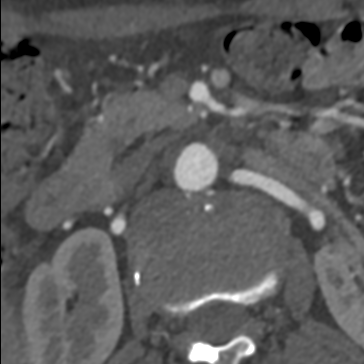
CT angiogram of the abdomen, axial slice.
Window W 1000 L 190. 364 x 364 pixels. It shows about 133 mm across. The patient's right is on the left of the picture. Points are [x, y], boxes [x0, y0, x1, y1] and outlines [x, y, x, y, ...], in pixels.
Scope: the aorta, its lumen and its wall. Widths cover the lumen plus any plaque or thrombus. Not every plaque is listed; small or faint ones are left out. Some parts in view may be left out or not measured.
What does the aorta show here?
Abdominal aorta: [174, 144, 217, 191]
- finding: single lumen, without aneurysm or stenosis
- size: 18 x 16 mm